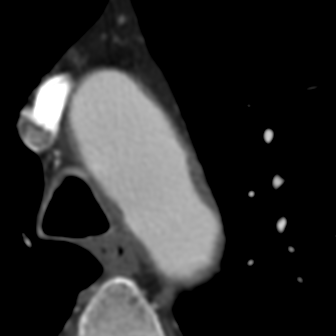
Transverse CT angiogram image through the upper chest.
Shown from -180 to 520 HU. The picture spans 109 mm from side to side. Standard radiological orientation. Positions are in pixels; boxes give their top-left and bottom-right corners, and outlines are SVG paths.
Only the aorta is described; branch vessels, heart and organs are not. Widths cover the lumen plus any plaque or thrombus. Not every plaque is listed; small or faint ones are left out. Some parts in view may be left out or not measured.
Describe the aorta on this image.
Aortic arch outline M102 69L129 75L154 100L185 152L187 173L197 197L216 220L212 264L196 277H172L155 262L147 247L128 229L99 189L74 146L66 125L70 95L87 75Z: single lumen, without aneurysm or stenosis, cut lengthwise, about 30 mm wide.